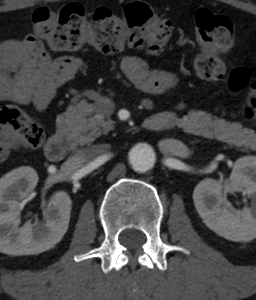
CT angiography of the abdomen, axial slice.
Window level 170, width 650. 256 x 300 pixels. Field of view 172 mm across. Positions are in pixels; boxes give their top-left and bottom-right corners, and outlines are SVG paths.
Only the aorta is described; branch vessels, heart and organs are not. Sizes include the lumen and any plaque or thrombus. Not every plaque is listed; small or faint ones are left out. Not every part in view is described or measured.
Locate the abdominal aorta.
x1=130 y1=144 x2=153 y2=170.
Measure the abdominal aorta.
18 x 16 mm.
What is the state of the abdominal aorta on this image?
No aneurysm, dissection or stenosis.
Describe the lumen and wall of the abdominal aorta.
Contrast-filled lumen: about 260 HU.